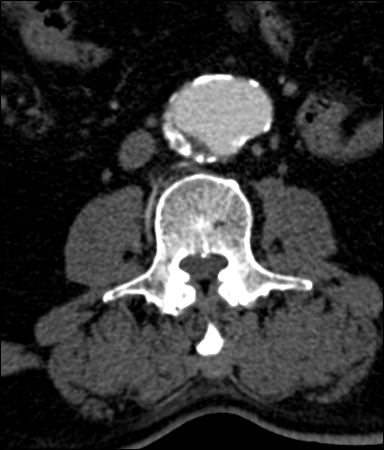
CT angiography of the abdomen, axial slice.
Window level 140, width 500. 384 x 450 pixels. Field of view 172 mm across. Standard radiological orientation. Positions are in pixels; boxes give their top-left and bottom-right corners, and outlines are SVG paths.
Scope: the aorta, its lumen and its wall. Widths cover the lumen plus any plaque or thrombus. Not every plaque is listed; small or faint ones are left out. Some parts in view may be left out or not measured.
FINDINGS
Abdominal aorta outline M203 75H231L241 80H253L270 103V122L267 128L251 137L232 156L219 161H197L178 153L170 146L162 131V114L168 107V99L186 83Z: aneurysmal, about 38 mm wide, cut at a slant. Patent lumen: outline M233 79L244 80L253 89L260 88L270 103V117L261 131L244 132L231 142L236 152L214 157L204 141L181 129L175 132L174 123L167 127V111L183 89L206 87L212 81L228 84Z, near 230 HU. Non-calcified wall material: outline M186 135H191L204 143L210 154L193 153Z, on the right posterior side, near 40 HU. Wall calcification: (x=185, y=151), on the right posterior side; (x=200, y=158), on the posterior side; (x=202, y=79), along the anterior wall; (x=242, y=141), on the left posterior side; (x=254, y=83), on the left anterior side; (x=266, y=127), on the left side.
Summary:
Aneurysm of the abdominal aorta. Calcified plaque and non-calcified plaque or thrombus.